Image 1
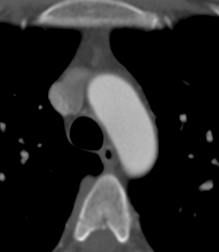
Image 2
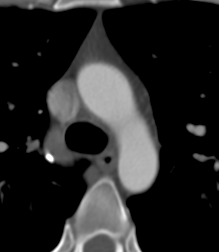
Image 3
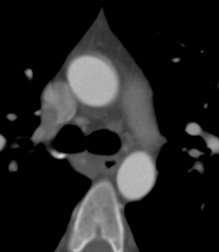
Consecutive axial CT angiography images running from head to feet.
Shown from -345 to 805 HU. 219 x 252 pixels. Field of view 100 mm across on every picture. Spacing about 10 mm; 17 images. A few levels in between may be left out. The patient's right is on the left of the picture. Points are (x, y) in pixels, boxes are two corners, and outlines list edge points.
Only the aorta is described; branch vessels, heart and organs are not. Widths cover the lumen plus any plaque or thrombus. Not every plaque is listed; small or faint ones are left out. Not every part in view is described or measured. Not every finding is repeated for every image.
Image 3. Ascending aorta (69, 57)-(115, 104): normal, short axis about 19 mm (oblique cut). Descending aorta (119, 154)-(152, 197): normal, about 15 mm wide, cut at a slant.
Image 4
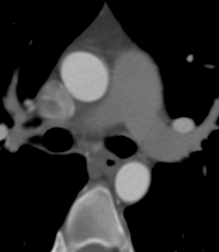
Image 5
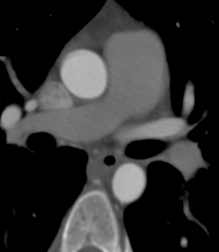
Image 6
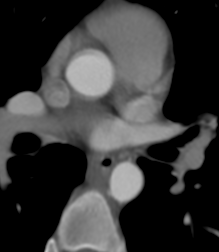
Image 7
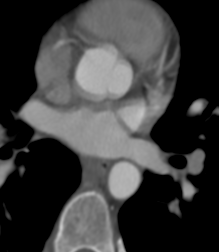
Image 5. Ascending aorta (63, 53)-(105, 96): normal, about 20 mm across. Descending aorta (114, 166)-(143, 200): unremarkable, measuring 17 by 13 mm.
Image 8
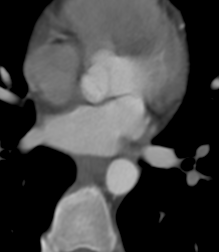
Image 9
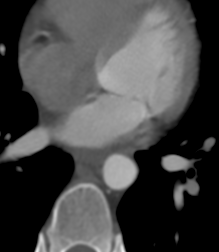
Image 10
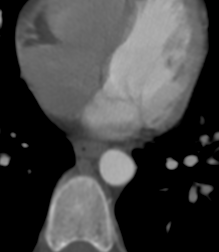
Image 8. Descending aorta (109, 161)-(135, 192): normal, 15 x 12 mm.
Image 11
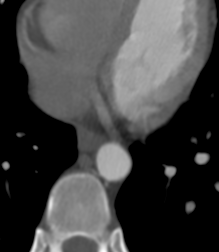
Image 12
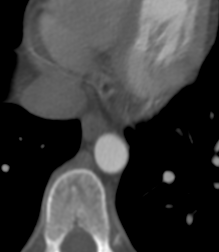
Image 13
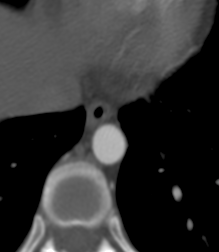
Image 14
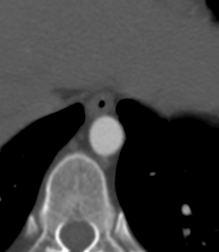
Image 11. Descending aorta (100, 147)-(128, 178): normal, 15 x 13 mm.
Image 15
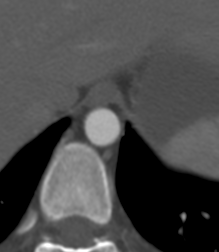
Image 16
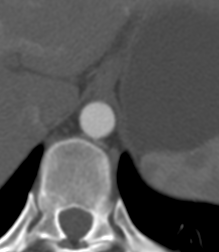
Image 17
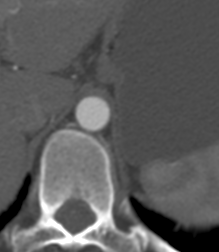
Image 17. Aorta (78, 98)-(106, 128): normal, diameter about 14 mm.
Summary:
Normal aorta on these images.